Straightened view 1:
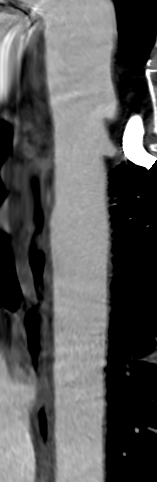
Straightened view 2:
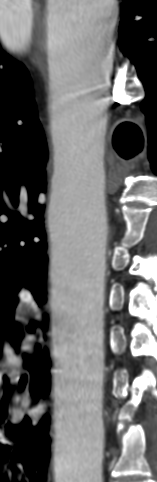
Straightened (curved planar) CT angiography reformats of the aorta in two planes at right angles.
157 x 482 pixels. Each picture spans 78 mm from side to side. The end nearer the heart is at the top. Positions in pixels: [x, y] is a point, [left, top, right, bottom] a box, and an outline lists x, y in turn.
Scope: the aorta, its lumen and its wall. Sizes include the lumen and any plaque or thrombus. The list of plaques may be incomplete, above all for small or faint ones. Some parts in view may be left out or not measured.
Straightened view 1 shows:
Aorta from the ascending part to the descending thoracic part outline [32, 0, 109, 0, 114, 14, 109, 74, 116, 106, 114, 115, 102, 124, 114, 153, 101, 159, 108, 240, 100, 368, 102, 481, 56, 481, 50, 226, 56, 203, 55, 122, 45, 26, 24, 3]: single lumen, without aneurysm or stenosis, up to about 34 mm wide on this picture.
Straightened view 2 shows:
Aorta from the ascending part to the descending thoracic part outline [48, 0, 115, 2, 112, 64, 102, 145, 106, 242, 101, 326, 101, 481, 55, 481, 53, 370, 56, 362, 52, 353, 52, 242, 48, 224, 55, 152, 46, 46]: not aneurysmal, dissected or narrowed, up to about 32 mm wide on this picture.
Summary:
No aneurysm, dissection or stenosis here.